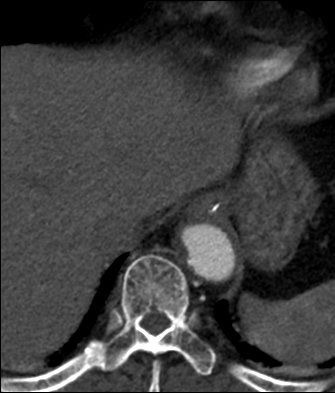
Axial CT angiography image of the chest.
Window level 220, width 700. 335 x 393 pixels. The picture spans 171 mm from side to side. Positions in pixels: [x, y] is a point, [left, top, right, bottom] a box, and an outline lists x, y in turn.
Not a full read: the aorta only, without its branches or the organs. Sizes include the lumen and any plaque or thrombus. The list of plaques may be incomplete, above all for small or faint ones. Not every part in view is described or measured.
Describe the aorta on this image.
[{"segment": "descending thoracic aorta", "location": "[177, 223, 233, 278]", "finding": "no aneurysm, dissection or stenosis", "size": "about 25 mm wide, cut at a slant", "non-calcified plaque or thrombus": "outline [178, 238, 181, 238, 188, 251, 188, 257, 185, 260, 182, 260, 177, 251], on the right side, near 30 HU"}]